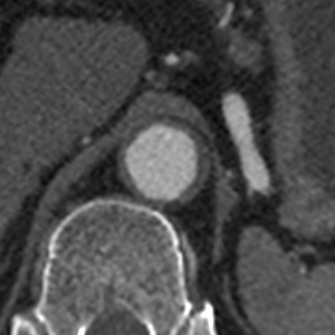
Axial CT angiogram image of the aorta.
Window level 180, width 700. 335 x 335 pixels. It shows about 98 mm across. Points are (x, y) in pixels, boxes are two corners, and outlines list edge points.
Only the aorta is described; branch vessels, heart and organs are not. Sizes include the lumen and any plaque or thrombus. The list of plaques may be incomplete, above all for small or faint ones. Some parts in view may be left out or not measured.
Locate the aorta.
Outline (153, 127) (180, 131) (190, 141) (193, 176) (174, 197) (148, 195) (129, 171) (127, 150).
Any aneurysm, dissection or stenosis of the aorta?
No aneurysm, dissection or stenosis.
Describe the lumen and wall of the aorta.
Patent lumen: about 280 HU.
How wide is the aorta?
Diameter about 20 mm.